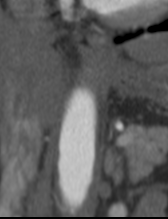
CT angiography of the abdomen, coronal view.
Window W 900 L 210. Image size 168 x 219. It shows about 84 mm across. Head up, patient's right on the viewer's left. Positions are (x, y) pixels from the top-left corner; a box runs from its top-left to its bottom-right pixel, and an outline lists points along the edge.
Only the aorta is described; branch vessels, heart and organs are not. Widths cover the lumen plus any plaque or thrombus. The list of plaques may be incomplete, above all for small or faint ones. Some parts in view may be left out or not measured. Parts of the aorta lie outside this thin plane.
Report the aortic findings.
Abdominal aorta (58, 89)-(96, 206): no aneurysm, dissection or stenosis, greatest width here about 18 mm.